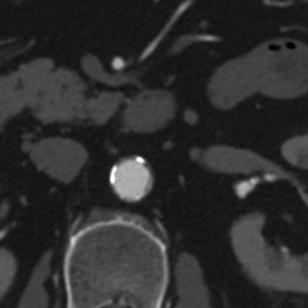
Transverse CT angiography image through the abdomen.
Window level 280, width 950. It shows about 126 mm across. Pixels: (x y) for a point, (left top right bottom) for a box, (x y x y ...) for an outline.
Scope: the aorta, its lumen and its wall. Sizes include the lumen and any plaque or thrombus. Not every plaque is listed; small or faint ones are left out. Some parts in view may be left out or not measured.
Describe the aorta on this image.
[{"segment": "abdominal aorta", "location": "outline (127 155 140 155 150 165 151 186 138 200 122 199 110 184 110 168)", "finding": "not aneurysmal, dissected or narrowed", "size": "diameter about 18 mm", "lumen": "outline (124 159 133 159 145 165 150 172 150 188 141 197 137 195 135 200 122 199 111 185 116 181 116 165), near 440 HU", "calcified plaque": "(112 178), along the right wall; (139 159), on the left anterior side"}]